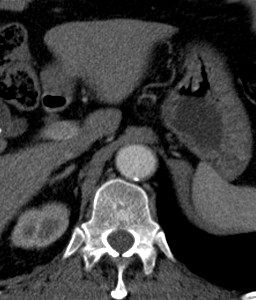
Axial CT angiography image of the aorta.
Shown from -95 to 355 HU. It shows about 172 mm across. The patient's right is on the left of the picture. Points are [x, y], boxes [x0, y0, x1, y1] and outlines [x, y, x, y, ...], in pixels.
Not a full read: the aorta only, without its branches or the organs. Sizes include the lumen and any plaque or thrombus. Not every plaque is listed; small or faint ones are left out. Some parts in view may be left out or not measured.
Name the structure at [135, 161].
Contrast-filled lumen of the aorta.
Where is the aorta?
[117, 144, 157, 182].
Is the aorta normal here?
No aneurysm, dissection or stenosis.
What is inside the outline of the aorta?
Contrast-filled lumen: outline [134, 145, 143, 147, 145, 150, 149, 151, 154, 159, 152, 168, 149, 172, 137, 178, 126, 176, 117, 165, 119, 153, 123, 149]. Non-calcified wall material: outline [140, 144, 148, 146, 155, 153, 157, 158, 155, 173, 148, 180, 143, 182, 139, 181, 140, 177, 150, 172, 153, 168, 155, 159, 151, 151, 140, 146], along the left wall. Wall calcification: [136, 179], on the posterior side.
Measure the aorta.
Diameter about 27 mm.